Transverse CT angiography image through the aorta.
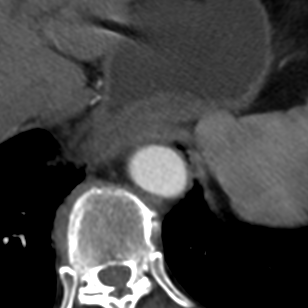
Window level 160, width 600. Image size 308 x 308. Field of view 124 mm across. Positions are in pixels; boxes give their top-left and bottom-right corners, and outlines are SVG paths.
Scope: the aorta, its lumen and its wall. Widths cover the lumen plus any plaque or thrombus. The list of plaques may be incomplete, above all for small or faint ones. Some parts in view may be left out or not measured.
Aorta:
Aorta x1=131 y1=147 x2=186 y2=196: no aneurysm, dissection or stenosis, about 19 mm wide, cut at a slant.
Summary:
No aneurysm, dissection or stenosis here.